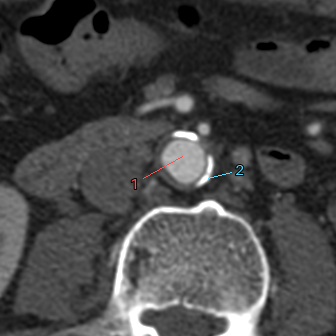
Transverse CT angiogram image through the abdomen.
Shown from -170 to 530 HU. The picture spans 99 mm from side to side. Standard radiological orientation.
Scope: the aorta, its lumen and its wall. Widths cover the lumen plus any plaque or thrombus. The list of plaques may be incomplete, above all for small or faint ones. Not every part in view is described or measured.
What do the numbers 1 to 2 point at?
1. Patent lumen of the abdominal aorta.
2. Wall calcification in the abdominal aorta.
No aneurysm, dissection or stenosis here. Atherosclerosis, with aortic wall calcification.